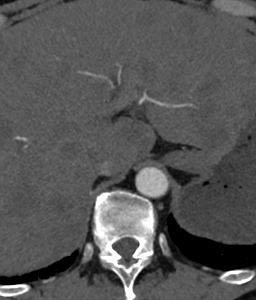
Axial CT angiogram image of the aorta.
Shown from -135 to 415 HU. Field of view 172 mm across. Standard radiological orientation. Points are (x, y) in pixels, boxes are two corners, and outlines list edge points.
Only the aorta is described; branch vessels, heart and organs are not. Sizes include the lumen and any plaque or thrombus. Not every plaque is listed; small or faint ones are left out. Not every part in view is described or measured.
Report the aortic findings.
Aorta: outline (146, 168) (159, 170) (166, 180) (165, 189) (158, 195) (146, 194) (138, 188) (137, 177)
- finding: no aneurysm, dissection or stenosis
- size: 20 x 19 mm
- contrast-filled lumen: about 240 HU